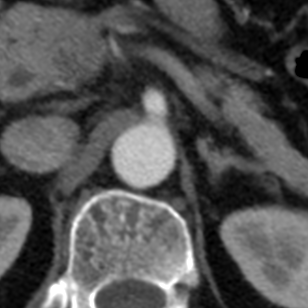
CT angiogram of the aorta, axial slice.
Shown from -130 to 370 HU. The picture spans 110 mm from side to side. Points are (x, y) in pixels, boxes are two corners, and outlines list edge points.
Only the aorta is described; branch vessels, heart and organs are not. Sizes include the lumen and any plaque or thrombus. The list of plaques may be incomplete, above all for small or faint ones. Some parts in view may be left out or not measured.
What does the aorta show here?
Aorta: outline (137, 126) (162, 126) (174, 151) (166, 174) (147, 185) (134, 185) (117, 170) (115, 164) (117, 141)
- finding: single lumen, without aneurysm or stenosis
- size: diameter about 22 mm